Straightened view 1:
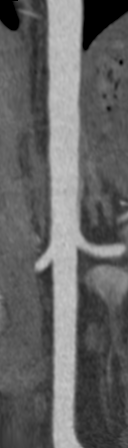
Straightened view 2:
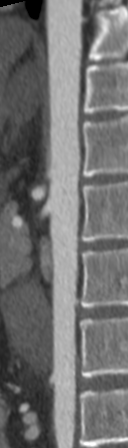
CT angiogram: the aorta straightened along its center line, two perpendicular views.
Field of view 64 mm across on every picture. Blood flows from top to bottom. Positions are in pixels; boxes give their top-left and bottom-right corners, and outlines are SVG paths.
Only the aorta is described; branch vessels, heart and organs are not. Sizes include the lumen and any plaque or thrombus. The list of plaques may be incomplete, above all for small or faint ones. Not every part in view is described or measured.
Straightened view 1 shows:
Aorta from the descending thoracic part to the abdominal part outline M47 0H81L77 167L78 227L83 240L75 251L72 406L74 438L80 447H55L52 435L55 297L53 264L44 256L51 241L52 222Z: unremarkable, up to about 16 mm wide on this picture.
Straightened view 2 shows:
Aorta from the descending thoracic part to the abdominal part outline M47 0H81V48L77 104L80 161L77 181V277L74 304L75 411L72 447H58L54 428V317L52 312L54 276L51 253V217L44 210L50 183L47 174L51 135Z: unremarkable, up to about 18 mm wide on this picture.
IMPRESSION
Normal aorta here.